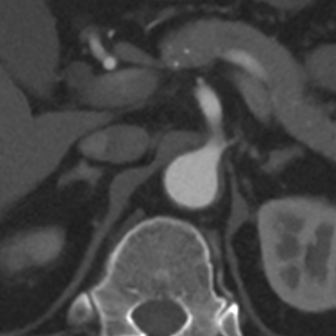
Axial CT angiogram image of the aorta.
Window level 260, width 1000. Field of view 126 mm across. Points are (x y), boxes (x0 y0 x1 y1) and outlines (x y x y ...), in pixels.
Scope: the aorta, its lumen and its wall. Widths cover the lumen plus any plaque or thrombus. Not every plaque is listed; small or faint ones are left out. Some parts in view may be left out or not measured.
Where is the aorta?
(166 150 222 206).
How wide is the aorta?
Diameter about 22 mm.
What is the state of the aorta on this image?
Single lumen, without aneurysm or stenosis.
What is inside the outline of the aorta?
Contrast-filled lumen: near 410 HU. Non-calcified wall material: outline (217 163 222 168 222 193 214 201), on the left side.